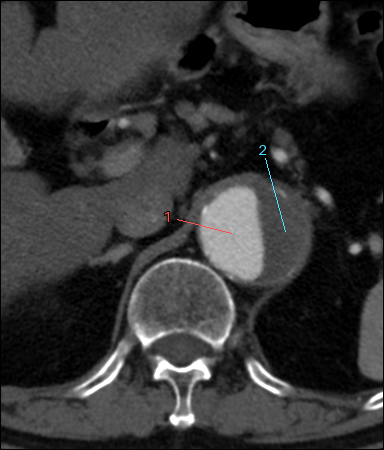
Axial CT angiogram image of the aorta.
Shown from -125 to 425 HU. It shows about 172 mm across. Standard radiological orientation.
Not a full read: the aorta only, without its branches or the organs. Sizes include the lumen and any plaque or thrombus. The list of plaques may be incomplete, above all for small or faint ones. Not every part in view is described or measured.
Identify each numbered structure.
1. Contrast-filled lumen of the aorta.
2. Non-calcified wall material in the aorta.
Aneurysm of the aorta. Non-calcified plaque or thrombus.